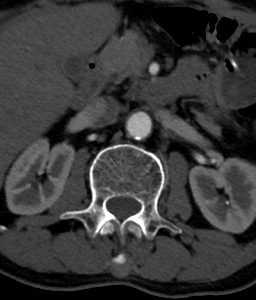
Axial CT angiography image of the abdomen.
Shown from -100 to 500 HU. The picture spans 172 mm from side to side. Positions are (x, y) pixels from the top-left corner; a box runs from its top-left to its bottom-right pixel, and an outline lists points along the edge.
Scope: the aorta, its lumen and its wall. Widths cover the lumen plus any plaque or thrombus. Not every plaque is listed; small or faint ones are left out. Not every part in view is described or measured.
Aorta:
Abdominal aorta (128, 113)-(150, 139): not aneurysmal, dissected or narrowed, measuring 18 by 15 mm. Wall calcification: (137, 137), along the posterior wall.
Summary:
No aneurysm, dissection or stenosis here. Atherosclerosis, with calcified plaque.